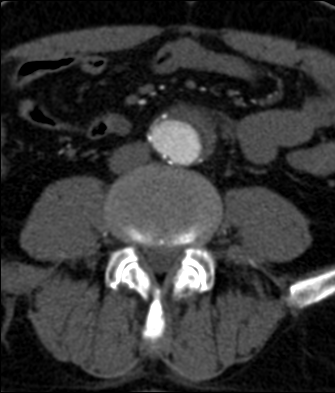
CT angiogram of the abdomen, axial slice.
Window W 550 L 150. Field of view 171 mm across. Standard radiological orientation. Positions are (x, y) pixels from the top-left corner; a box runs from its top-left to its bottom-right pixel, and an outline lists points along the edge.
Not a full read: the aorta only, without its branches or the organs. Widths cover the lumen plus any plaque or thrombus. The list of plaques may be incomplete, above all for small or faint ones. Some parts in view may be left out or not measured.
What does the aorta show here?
Abdominal aorta: outline (176, 107) (191, 107) (200, 111) (213, 129) (213, 149) (201, 161) (189, 164) (169, 163) (147, 139) (148, 132) (155, 126) (156, 117)
- finding: aneurysmal
- size: diameter about 32 mm
- contrast-filled lumen: outline (165, 122) (177, 122) (182, 126) (189, 126) (195, 133) (199, 147) (197, 156) (189, 164) (175, 163) (153, 147) (148, 138) (153, 134) (152, 130) (156, 127) (159, 128), on the right posterior side, about 250 HU
- non-calcified plaque or thrombus: outline (176, 107) (196, 109) (209, 121) (214, 133) (214, 143) (207, 148) (208, 154) (205, 157) (198, 154) (200, 145) (197, 134) (189, 125) (177, 121) (165, 121) (159, 127) (155, 126) (164, 113), along the left anterior wall, near 30 HU